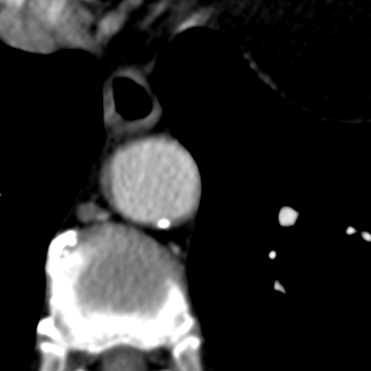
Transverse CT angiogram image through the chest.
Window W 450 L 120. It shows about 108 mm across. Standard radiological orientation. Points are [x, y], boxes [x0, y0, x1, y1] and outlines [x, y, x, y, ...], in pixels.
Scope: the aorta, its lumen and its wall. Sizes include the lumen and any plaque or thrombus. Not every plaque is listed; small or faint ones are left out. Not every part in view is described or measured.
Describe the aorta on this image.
Descending thoracic aorta outline [150, 139, 175, 144, 196, 169, 194, 202, 168, 228, 122, 212, 112, 190, 115, 158, 133, 144]: no aneurysm, dissection or stenosis, 26 x 25 mm. Lumen: about 210 HU. Wall calcification: [163, 223], on the posterior side.